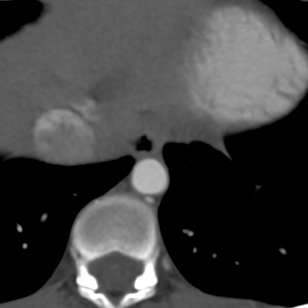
Transverse CT angiogram image through the aorta.
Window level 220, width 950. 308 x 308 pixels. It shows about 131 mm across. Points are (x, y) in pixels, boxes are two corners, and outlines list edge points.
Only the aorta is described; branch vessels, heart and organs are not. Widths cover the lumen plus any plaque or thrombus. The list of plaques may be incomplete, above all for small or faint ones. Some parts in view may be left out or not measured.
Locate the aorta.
(132, 160)-(165, 193).
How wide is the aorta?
About 15 mm across.
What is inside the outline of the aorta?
Contrast-filled lumen: about 410 HU.
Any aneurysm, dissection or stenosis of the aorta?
Normal.